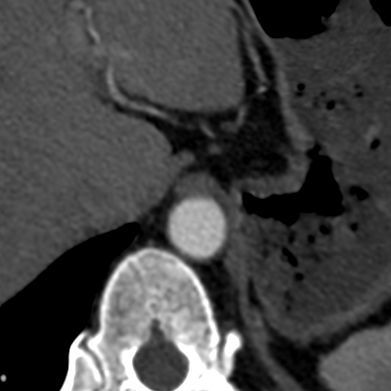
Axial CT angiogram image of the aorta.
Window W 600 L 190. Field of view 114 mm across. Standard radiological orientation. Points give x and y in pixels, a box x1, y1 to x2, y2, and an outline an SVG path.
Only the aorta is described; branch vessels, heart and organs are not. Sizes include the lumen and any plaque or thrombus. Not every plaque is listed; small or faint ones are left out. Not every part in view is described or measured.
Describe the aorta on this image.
Aorta x1=172 y1=200 x2=221 y2=255: normal, about 16 mm across.